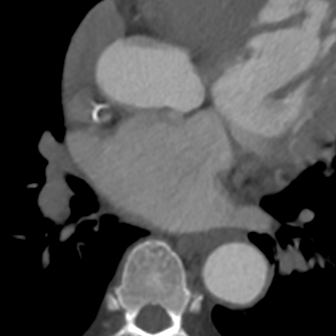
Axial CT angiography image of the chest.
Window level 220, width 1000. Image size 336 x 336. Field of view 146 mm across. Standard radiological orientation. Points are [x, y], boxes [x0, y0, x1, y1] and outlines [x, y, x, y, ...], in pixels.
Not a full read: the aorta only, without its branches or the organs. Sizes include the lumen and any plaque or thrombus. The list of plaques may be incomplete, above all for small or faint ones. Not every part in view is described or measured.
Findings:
Proximal ascending aorta outline [115, 41, 131, 41, 139, 46, 165, 44, 183, 50, 203, 87, 199, 105, 188, 111, 177, 111, 170, 106, 135, 106, 113, 100, 96, 80, 96, 66, 103, 52]: not aneurysmal, dissected or narrowed, about 29 mm wide, cut at a slant.
Descending aorta outline [228, 243, 245, 243, 264, 259, 264, 285, 248, 302, 232, 302, 220, 298, 214, 295, 204, 282, 203, 270, 209, 256]: not aneurysmal, dissected or narrowed, about 27 mm across.
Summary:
No aneurysm, dissection or stenosis here.